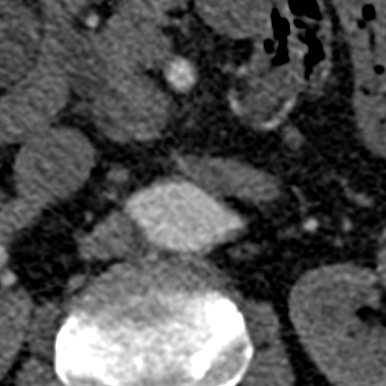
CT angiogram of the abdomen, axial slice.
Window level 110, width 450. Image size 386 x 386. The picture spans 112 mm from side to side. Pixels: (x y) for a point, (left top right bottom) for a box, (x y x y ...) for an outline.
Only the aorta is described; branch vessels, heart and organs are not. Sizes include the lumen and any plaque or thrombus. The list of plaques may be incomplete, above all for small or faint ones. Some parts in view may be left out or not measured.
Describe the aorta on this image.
Abdominal aorta outline (156 184 194 184 209 195 226 212 221 238 197 252 182 252 151 242 144 233 142 214 144 193): single lumen, without aneurysm or stenosis, short axis about 20 mm (oblique cut).